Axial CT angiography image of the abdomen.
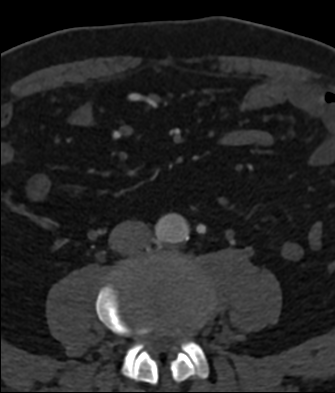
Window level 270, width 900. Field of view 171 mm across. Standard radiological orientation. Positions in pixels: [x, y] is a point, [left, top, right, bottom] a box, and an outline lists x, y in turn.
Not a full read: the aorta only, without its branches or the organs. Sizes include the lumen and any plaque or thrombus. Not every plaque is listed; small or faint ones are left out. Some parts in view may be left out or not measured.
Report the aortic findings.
[{"segment": "abdominal aorta", "location": "[156, 215, 188, 244]", "finding": "no aneurysm, dissection or stenosis", "size": "measuring 17 by 15 mm"}]